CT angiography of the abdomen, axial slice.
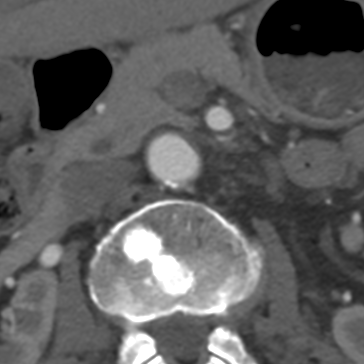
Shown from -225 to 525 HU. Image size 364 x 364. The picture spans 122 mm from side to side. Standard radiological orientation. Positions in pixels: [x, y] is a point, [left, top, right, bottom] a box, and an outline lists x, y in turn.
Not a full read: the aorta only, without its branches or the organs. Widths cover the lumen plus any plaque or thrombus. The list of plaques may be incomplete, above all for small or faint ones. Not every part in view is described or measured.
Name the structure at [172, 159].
Contrast-filled lumen of the abdominal aorta.
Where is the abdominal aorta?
[150, 136, 195, 187].
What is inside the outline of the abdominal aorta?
Contrast-filled lumen: about 290 HU. Wall calcification: [173, 185], on the posterior side.
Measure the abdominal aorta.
18 x 15 mm.
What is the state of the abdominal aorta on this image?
Not aneurysmal, dissected or narrowed.